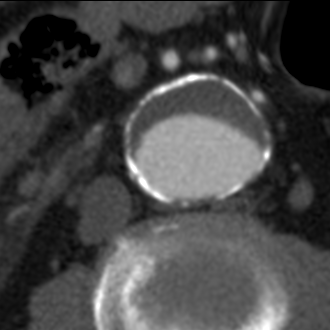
CT angiography of the abdomen, axial slice.
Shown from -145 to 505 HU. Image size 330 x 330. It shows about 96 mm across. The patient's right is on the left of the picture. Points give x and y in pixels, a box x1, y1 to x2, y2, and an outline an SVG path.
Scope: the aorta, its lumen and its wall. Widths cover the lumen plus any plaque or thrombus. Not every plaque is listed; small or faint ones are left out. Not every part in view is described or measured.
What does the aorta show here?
Abdominal aorta outline M176 76L227 78L245 87L262 106L269 125L271 162L236 192L224 197H201L188 206H167L129 175L127 125L134 106L151 87Z: aneurysm, measuring 43 by 38 mm. Patent lumen: outline M192 115L237 130L252 140L260 152L257 169L244 182L233 179L224 197L213 192L201 197H171V192L162 190L139 162L143 136L148 131L160 122Z, on the posterior side. Non-calcified plaque or thrombus: outline M196 83L226 87L255 108L257 120L269 125L264 146L259 148L236 128L192 114L160 121L142 136L140 148L134 149V134L150 104L173 90Z, on the anterior side. Calcified plaque: (x=143, y=182), on the right posterior side; (x=192, y=77), along the anterior wall; (x=235, y=188), along the left posterior wall.